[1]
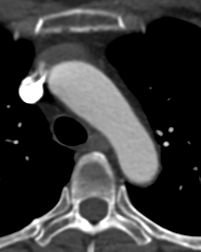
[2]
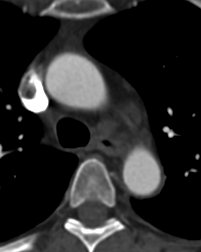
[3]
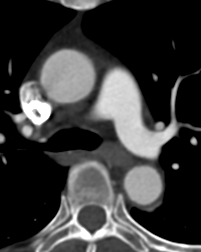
Consecutive axial CT angiogram images running from head to feet.
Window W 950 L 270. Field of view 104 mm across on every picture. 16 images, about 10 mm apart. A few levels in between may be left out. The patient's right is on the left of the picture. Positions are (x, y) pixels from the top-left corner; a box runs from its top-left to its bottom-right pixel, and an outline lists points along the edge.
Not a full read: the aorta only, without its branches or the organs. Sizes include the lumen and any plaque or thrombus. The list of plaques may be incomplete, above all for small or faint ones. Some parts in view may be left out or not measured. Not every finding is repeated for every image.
Image 3. Ascending aorta outline (61, 50) (82, 53) (91, 62) (94, 70) (94, 82) (91, 89) (82, 98) (73, 102) (56, 102) (47, 95) (47, 90) (41, 84) (44, 63) (51, 55): unremarkable, 28 x 27 mm. Descending aorta outline (137, 166) (152, 167) (159, 174) (161, 183) (159, 195) (147, 204) (140, 204) (132, 200) (125, 189) (126, 174): normal, diameter about 20 mm.
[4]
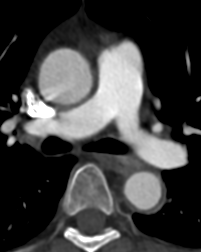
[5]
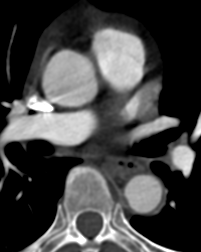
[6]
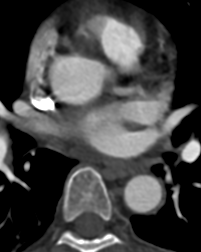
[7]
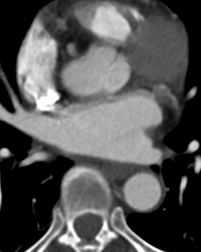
Image 5. Ascending aorta outline (62, 50) (85, 56) (94, 69) (97, 91) (90, 100) (80, 106) (62, 106) (58, 103) (50, 103) (46, 99) (43, 73) (51, 59): no aneurysm, dissection or stenosis, measuring 30 by 28 mm. Descending aorta outline (138, 175) (151, 175) (161, 187) (160, 200) (147, 212) (137, 212) (125, 196) (127, 183): unremarkable, diameter about 19 mm.
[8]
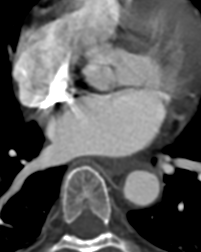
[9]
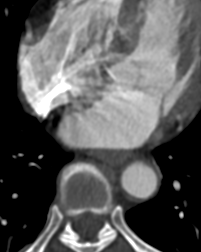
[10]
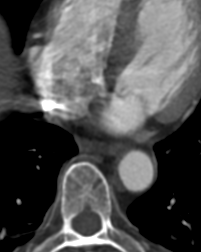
Image 10. Descending aorta outline (131, 151) (144, 153) (152, 165) (151, 181) (142, 190) (131, 190) (123, 183) (120, 176) (120, 163): unremarkable, 21 x 17 mm.
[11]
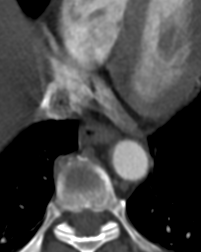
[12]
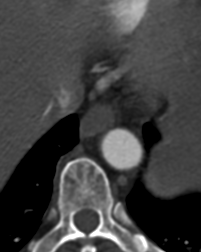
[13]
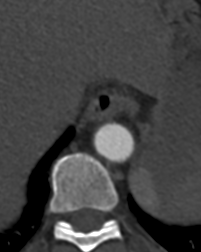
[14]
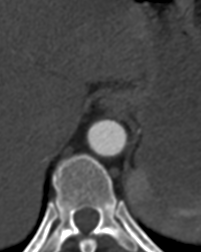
Image 12. Aorta outline (112, 130) (130, 132) (141, 147) (139, 160) (129, 168) (116, 168) (103, 154) (103, 140): unremarkable, diameter about 20 mm.
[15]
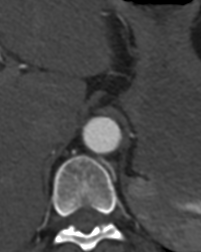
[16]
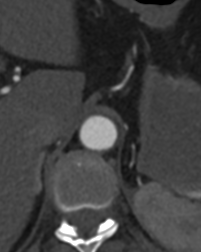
Image 15. Aorta outline (96, 117) (107, 117) (119, 128) (120, 139) (112, 150) (96, 152) (87, 146) (83, 138) (83, 129): unremarkable, measuring 20 by 19 mm.
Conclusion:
No aneurysm, dissection or stenosis on these images.